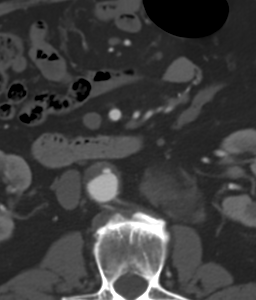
CT angiogram of the abdomen, axial slice.
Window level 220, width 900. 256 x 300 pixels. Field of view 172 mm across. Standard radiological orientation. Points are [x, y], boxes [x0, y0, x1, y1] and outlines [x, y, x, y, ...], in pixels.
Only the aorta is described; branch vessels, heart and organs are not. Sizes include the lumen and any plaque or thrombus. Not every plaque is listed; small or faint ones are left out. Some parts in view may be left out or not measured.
Aorta:
Abdominal aorta [85, 164, 119, 202]: not aneurysmal, dissected or narrowed, diameter about 25 mm. Patent lumen: [103, 187]. Non-calcified plaque or thrombus: outline [97, 164, 109, 164, 113, 166, 118, 175, 113, 173, 109, 167, 105, 166, 101, 170, 101, 173, 90, 179, 86, 184, 86, 172], along the anterior wall.
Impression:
No aneurysm, dissection or stenosis here. Atherosclerosis, with non-calcified plaque or thrombus.